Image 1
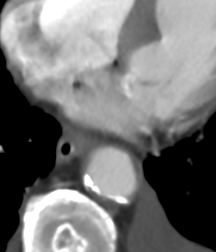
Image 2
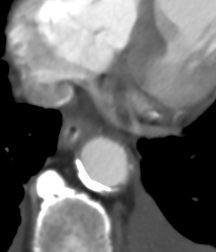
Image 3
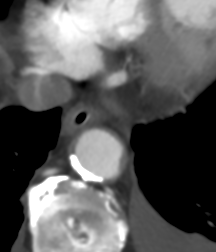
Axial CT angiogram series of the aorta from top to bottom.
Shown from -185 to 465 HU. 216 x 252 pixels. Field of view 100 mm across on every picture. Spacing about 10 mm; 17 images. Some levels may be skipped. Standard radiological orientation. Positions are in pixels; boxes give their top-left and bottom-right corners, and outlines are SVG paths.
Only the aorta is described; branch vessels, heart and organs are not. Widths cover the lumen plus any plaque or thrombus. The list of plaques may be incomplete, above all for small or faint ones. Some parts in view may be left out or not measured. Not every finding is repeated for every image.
Image 3. Aorta x1=70 y1=131 x2=125 y2=182: not aneurysmal, dissected or narrowed, 26 x 24 mm. Lumen: (x=99, y=151). Non-calcified wall material: (x=122, y=163), on the left side. Calcified plaque: (x=81, y=171), along the right posterior wall.
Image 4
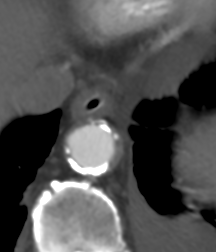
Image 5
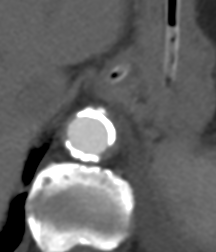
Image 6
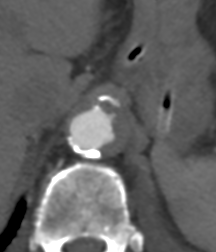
Image 6. Aorta x1=67 y1=95 x2=129 y2=159: stenosis, about 29 mm across. Lumen: (x=91, y=130), taking 40% of the vessel's area. Non-calcified wall material: (x=80, y=110), on the right anterior side; (x=120, y=131), along the left wall. Calcified plaque: (x=94, y=153), on the right posterior side.
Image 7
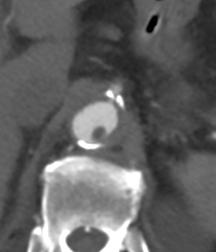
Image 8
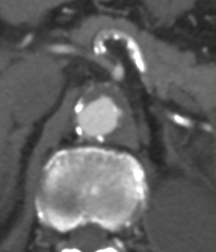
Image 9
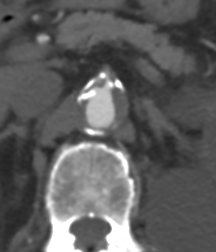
Image 9. Abdominal aorta x1=75 y1=69 x2=125 y2=134: luminal narrowing, measuring 31 by 23 mm. Lumen: (x=100, y=111), 35% of the cross-section. Non-calcified wall material: (x=81, y=114), on the right posterior side; (x=119, y=105), along the left wall. Calcified plaque: (x=90, y=131), along the posterior wall; (x=91, y=93), along the right anterior wall; (x=118, y=83), on the left anterior side.
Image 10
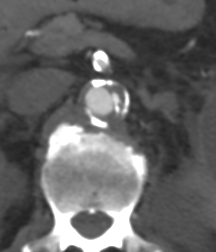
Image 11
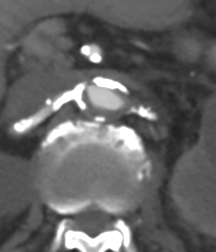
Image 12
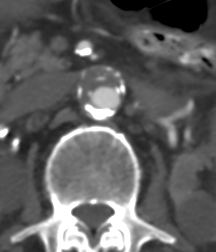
Image 12. Abdominal aorta x1=77 y1=66 x2=124 y2=120: stenosis, measuring 25 by 22 mm. Lumen: (x=104, y=97), on the left posterior side, taking 25% of the vessel's area. Non-calcified wall material: (x=85, y=99), on the right posterior side; (x=92, y=81), on the anterior side. Calcified plaque: (x=99, y=114), along the posterior wall.
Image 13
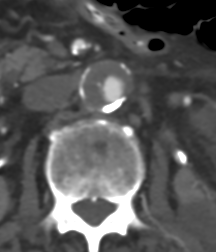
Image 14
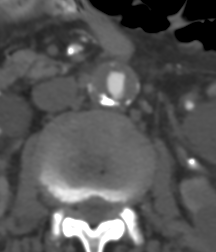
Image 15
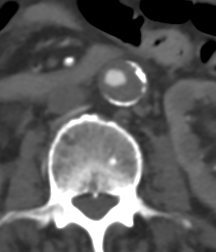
Image 14. Abdominal aorta x1=88 y1=62 x2=138 y2=105: luminal narrowing, 23 x 20 mm. Lumen: (x=116, y=83), 15% of the cross-section. Non-calcified wall material: (x=102, y=79). Calcified plaque: (x=108, y=101), along the right posterior wall.
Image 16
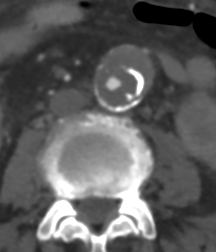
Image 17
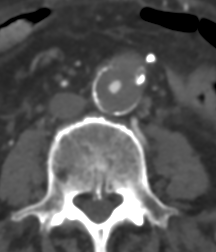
Image 17. Abdominal aorta x1=93 y1=56 x2=147 y2=114: stenosis, measuring 30 by 22 mm. Lumen: (x=115, y=86), 5% of the cross-section. Non-calcified wall material: (x=123, y=68). Calcified plaque: (x=141, y=79), on the left side.
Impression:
Stenosis of the aorta, seen from images 5 to 17. Wall thickening (plaque or thrombus) of the aorta, seen from images 7 to 8. Calcified and non-calcified wall material.